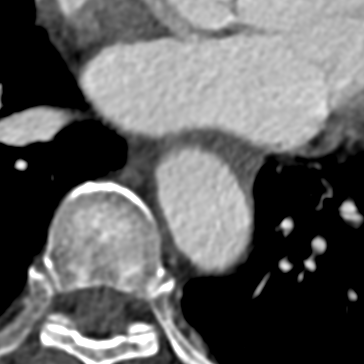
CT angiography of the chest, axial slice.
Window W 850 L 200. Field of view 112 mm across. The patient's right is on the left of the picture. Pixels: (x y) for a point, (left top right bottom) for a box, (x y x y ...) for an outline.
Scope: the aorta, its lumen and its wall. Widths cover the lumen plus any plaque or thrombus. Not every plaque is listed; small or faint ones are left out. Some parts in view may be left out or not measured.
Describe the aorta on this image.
Descending aorta: (158 149 248 266)
- finding: single lumen, without aneurysm or stenosis
- size: short axis about 25 mm (oblique cut)